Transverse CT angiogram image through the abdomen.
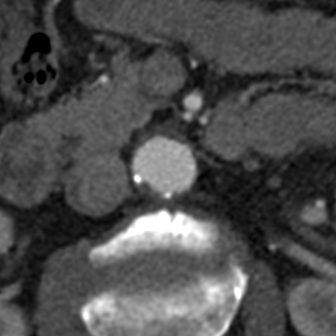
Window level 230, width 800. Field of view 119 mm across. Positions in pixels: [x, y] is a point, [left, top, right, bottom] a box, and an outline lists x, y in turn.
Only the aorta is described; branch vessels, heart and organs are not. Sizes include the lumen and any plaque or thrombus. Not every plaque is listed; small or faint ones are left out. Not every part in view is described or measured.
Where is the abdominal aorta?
[134, 138, 195, 199].
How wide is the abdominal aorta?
Measuring 22 by 22 mm.
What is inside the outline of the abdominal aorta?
Patent lumen: outline [155, 138, 186, 146, 192, 160, 190, 169, 193, 170, 188, 186, 171, 191, 157, 190, 143, 175, 136, 173, 134, 159, 138, 151]. Non-calcified wall material: [148, 189], on the right posterior side, near 70 HU. Wall calcification: [137, 178], on the right posterior side; [167, 195], along the posterior wall.
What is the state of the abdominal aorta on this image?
Single lumen, without aneurysm or stenosis.